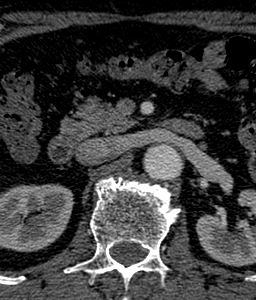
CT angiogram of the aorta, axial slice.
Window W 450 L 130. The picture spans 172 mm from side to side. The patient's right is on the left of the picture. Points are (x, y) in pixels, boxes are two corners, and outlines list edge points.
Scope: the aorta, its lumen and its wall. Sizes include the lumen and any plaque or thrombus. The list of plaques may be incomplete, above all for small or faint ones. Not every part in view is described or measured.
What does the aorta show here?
[{"segment": "aorta", "location": "(144, 145)-(182, 179)", "finding": "no aneurysm, dissection or stenosis", "size": "measuring 26 by 24 mm"}]